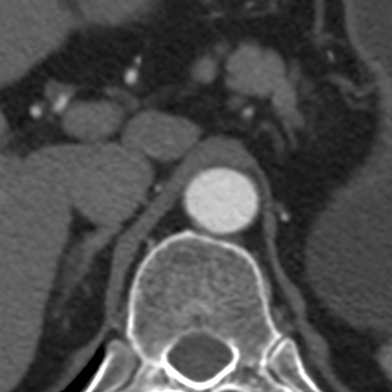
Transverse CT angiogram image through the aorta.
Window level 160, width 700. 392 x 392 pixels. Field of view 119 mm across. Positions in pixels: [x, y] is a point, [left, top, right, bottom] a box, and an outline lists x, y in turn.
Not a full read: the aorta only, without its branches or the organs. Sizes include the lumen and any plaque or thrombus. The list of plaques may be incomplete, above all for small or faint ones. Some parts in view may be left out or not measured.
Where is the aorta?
[185, 168, 257, 233].
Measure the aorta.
About 21 mm across.
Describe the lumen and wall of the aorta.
Patent lumen: near 350 HU.
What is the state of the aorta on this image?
Single lumen, without aneurysm or stenosis.